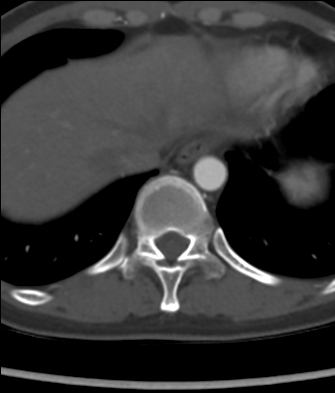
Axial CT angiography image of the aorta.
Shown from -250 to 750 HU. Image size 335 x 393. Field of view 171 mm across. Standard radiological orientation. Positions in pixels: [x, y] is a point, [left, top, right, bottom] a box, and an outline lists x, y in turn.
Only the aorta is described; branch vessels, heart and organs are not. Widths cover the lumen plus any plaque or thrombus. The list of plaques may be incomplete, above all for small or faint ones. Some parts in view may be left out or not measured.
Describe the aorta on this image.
Aorta: outline [205, 157, 218, 160, 226, 171, 224, 180, 215, 189, 204, 189, 195, 181, 194, 166]
- finding: unremarkable
- size: 17 x 16 mm
- contrast-filled lumen: about 440 HU